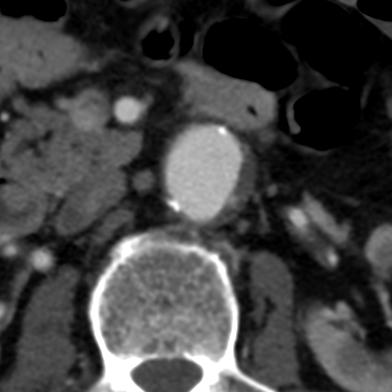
CT angiography of the abdomen, axial slice.
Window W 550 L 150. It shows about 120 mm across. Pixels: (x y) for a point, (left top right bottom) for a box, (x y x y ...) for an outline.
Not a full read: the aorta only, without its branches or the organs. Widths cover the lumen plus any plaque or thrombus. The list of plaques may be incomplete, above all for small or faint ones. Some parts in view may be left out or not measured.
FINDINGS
Abdominal aorta (159 124 256 222): aneurysmal dilatation, 30 x 30 mm. Contrast-filled lumen: (202 170). Non-calcified wall material: (163 166), on the right side; (244 185), along the left wall. Wall calcification: (175 205), on the right posterior side; (222 129), on the anterior side.
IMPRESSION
Aneurysm of the abdominal aorta. Calcified plaque and non-calcified plaque or thrombus.